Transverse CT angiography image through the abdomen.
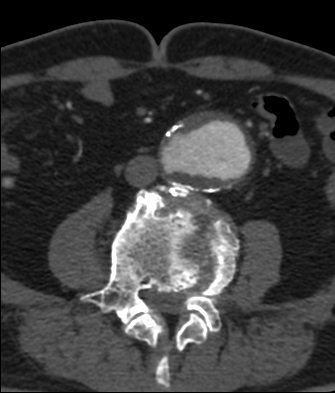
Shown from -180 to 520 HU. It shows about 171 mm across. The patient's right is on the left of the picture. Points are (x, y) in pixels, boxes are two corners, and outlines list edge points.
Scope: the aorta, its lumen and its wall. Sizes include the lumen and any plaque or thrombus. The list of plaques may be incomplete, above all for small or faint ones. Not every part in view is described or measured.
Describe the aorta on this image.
Abdominal aorta outline (197, 111) (229, 115) (240, 123) (251, 141) (253, 148) (251, 169) (242, 180) (229, 188) (208, 192) (198, 186) (185, 185) (170, 178) (162, 167) (160, 147) (165, 134) (178, 122) (186, 121): aneurysmal dilatation, about 40 mm wide, cut at a slant. Lumen: (216, 150). Non-calcified plaque or thrombus: (165, 142), on the right side; (190, 179), along the posterior wall; (198, 120), on the anterior side. Wall calcification: (175, 127), on the right anterior side; (210, 190), along the posterior wall.